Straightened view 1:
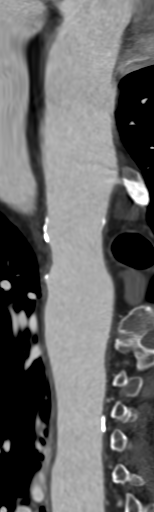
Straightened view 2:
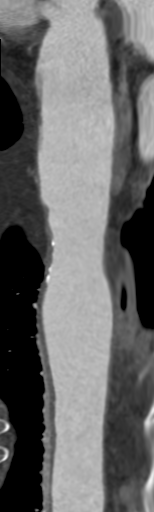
Straightened (curved planar) CT angiography reformats of the aorta in two planes at right angles.
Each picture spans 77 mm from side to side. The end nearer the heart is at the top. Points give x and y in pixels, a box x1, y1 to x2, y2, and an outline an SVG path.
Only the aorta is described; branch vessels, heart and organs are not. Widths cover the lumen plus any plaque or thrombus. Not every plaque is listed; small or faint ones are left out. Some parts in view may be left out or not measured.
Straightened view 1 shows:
Aorta from the ascending part to the descending thoracic part x1=42 y1=0 x2=117 y2=511: mild dilatation in the arch, greatest width here about 35 mm. Non-calcified plaque or thrombus: outline M43 282L47 286L48 293L45 307L42 306Z; (x=50, y=372); outline M54 414L57 415V454L52 459L51 443L54 428L52 417Z. Wall calcification: (x=46, y=238); (x=46, y=277); (x=103, y=427).
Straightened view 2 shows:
Aorta from the ascending part to the descending thoracic part x1=37 y1=0 x2=114 y2=511: wider than usual in the arch, up to about 36 mm wide on this picture. Non-calcified plaque or thrombus: (x=47, y=371); (x=53, y=427). Wall calcification: (x=48, y=277).
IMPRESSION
Mild dilatation of the aortic arch. Atherosclerosis, with calcified plaque and non-calcified plaque or thrombus.